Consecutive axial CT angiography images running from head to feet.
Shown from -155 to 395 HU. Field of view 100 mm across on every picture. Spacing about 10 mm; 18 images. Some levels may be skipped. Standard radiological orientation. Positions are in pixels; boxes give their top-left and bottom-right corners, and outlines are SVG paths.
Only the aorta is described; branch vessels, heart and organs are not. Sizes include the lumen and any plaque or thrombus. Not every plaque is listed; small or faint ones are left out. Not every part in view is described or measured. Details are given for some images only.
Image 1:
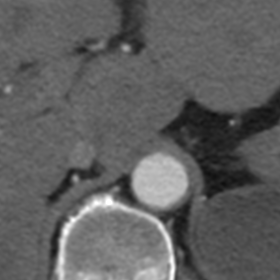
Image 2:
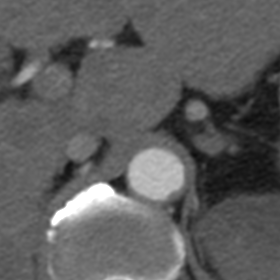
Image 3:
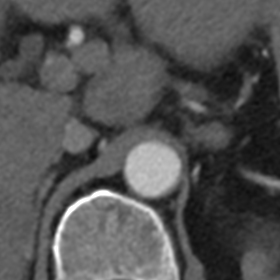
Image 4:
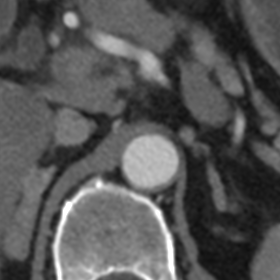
Image 3. Aorta x1=128 y1=145 x2=177 y2=194: no aneurysm, dissection or stenosis, about 18 mm across.
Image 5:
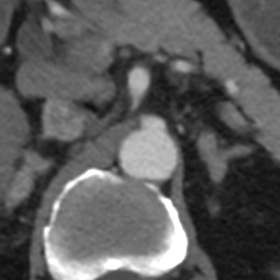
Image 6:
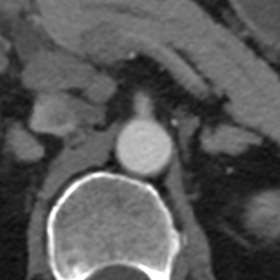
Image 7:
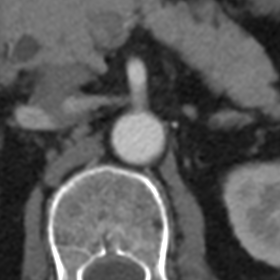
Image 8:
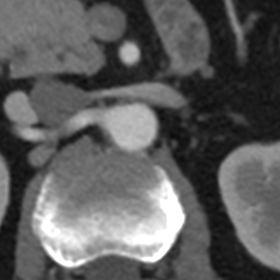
Image 8. Abdominal aorta x1=105 y1=105 x2=153 y2=147: single lumen, without aneurysm or stenosis, 18 x 15 mm.
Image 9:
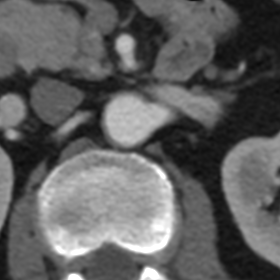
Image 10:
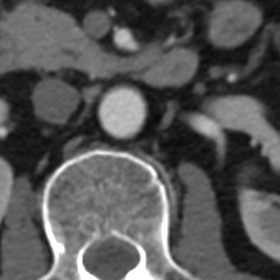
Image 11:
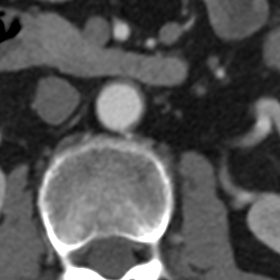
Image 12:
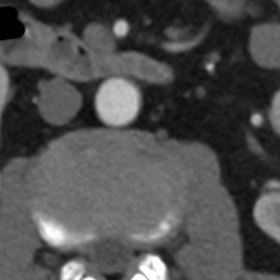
Image 11. Abdominal aorta x1=94 y1=79 x2=144 y2=129: not aneurysmal, dissected or narrowed, measuring 18 by 18 mm. Patent lumen: (x=119, y=106). Non-calcified plaque or thrombus: (x=117, y=83), on the anterior side.
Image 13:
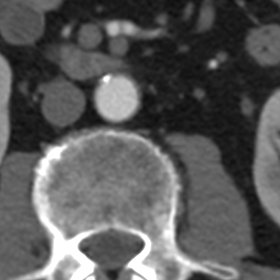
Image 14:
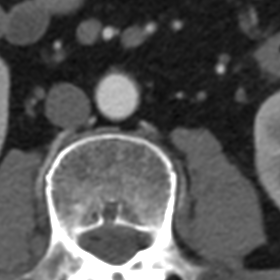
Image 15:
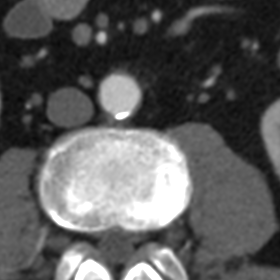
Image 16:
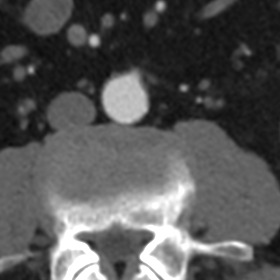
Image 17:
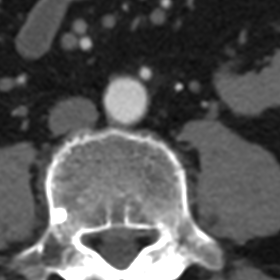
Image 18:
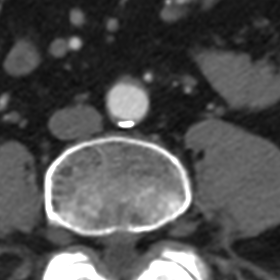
Image 15. Abdominal aorta x1=102 y1=77 x2=136 y2=117: not aneurysmal, dissected or narrowed, measuring 15 by 12 mm. Wall calcification: (x=119, y=116), on the posterior side.
Summary:
No aneurysm, dissection or stenosis on these images. Atherosclerosis, with calcified and non-calcified wall material.